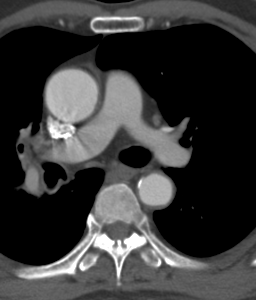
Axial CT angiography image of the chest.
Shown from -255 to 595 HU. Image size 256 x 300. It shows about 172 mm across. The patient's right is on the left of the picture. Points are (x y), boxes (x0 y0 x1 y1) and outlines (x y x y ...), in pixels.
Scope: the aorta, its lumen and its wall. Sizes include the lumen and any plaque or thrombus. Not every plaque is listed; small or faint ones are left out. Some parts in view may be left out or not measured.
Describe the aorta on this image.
Ascending aorta (46 69 97 120): slightly wide (borderline), with no dissection or stenosis, diameter about 35 mm.
Descending aorta (138 174 171 204): single lumen, without aneurysm or stenosis, 24 x 21 mm. Patent lumen: about 330 HU. Calcified plaque: (140 182), along the right anterior wall.